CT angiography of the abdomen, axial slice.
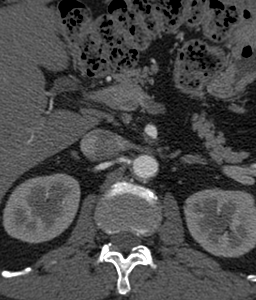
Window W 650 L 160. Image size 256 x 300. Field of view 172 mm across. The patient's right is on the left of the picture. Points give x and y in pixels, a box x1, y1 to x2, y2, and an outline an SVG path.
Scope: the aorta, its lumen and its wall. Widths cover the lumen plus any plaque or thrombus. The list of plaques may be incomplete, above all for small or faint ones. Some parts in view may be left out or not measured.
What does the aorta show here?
Abdominal aorta: x1=131 y1=156 x2=156 y2=177
- finding: no aneurysm, dissection or stenosis
- size: measuring 17 by 14 mm
- patent lumen: near 270 HU